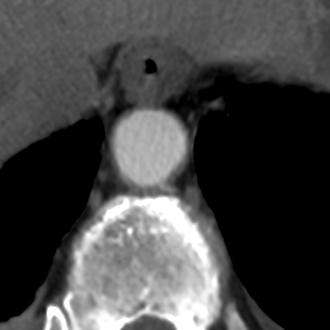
Transverse CT angiography image through the aorta.
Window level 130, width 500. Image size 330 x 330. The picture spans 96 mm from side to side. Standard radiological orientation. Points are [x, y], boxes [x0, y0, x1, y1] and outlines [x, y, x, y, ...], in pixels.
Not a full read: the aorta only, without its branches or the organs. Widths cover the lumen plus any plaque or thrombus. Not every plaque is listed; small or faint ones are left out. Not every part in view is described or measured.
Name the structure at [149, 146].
Lumen of the aorta.
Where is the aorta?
[114, 111, 189, 186].
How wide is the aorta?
Diameter about 22 mm.
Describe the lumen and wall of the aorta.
Lumen: about 220 HU. Non-calcified plaque or thrombus: [177, 173], on the left posterior side, near 40 HU.
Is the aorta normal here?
No aneurysm, dissection or stenosis.